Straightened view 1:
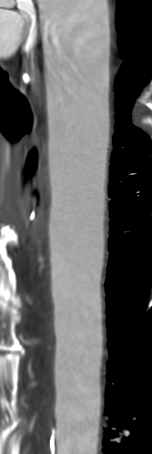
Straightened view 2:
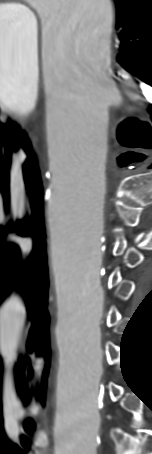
Straightened (curved planar) CT angiography reformats of the aorta in two planes at right angles.
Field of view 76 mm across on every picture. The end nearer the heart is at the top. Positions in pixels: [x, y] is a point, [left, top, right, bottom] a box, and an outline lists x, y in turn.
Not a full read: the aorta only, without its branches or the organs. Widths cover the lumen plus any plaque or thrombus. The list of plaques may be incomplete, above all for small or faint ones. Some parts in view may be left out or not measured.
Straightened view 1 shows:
Aorta from the ascending part to the descending thoracic part [37, 0, 109, 453]: single lumen, without aneurysm or stenosis, up to about 32 mm wide on this picture. Non-calcified wall material: outline [49, 294, 54, 303, 53, 317, 47, 315, 46, 312]; [53, 390]; [102, 367]. Calcified plaque: [52, 445].
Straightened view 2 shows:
Aorta from the ascending part to the descending thoracic part [25, 0, 118, 453]: not aneurysmal, dissected or narrowed, up to about 34 mm wide on this picture. Non-calcified wall material: [53, 311]. Calcified plaque: [47, 174]; [48, 192]; [101, 392].
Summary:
No aneurysm, dissection or stenosis here. Atherosclerosis, with calcified and non-calcified wall material.